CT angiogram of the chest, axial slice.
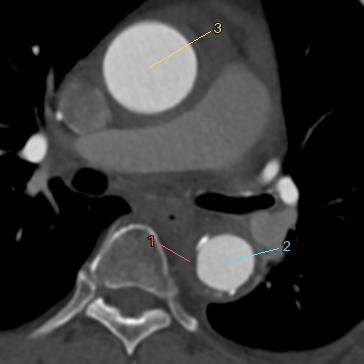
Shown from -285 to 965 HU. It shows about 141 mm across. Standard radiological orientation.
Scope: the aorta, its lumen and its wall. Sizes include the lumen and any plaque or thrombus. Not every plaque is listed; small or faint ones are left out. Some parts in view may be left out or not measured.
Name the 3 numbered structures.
1. Non-calcified plaque or thrombus in the descending aorta.
2. Contrast-filled lumen of the descending aorta.
3. Contrast-filled lumen of the ascending aorta.
Borderline calibre of the ascending aorta. Calcified plaque and non-calcified plaque or thrombus.